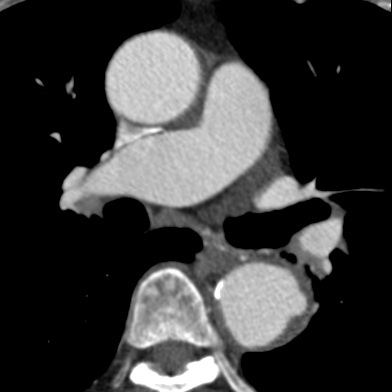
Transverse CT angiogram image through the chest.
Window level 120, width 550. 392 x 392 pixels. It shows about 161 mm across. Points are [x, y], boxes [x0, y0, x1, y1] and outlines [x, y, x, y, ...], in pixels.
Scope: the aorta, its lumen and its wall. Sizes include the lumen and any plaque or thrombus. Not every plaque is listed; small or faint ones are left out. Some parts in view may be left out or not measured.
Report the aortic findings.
Ascending aorta: outline [153, 33, 176, 36, 189, 46, 197, 64, 196, 90, 186, 107, 174, 117, 161, 122, 142, 122, 122, 112, 110, 98, 107, 72, 115, 56, 127, 43]
- finding: borderline calibre; not dissected or narrowed
- size: diameter about 37 mm
- lumen: near 280 HU
Descending thoracic aorta: outline [254, 263, 285, 269, 295, 279, 298, 291, 305, 297, 305, 308, 299, 314, 292, 315, 285, 327, 265, 345, 245, 346, 236, 340, 226, 325, 221, 302, 215, 296, 215, 287, 220, 279, 232, 271]
- finding: mildly dilated
- size: diameter about 34 mm
- wall calcification: [217, 294], along the right wall